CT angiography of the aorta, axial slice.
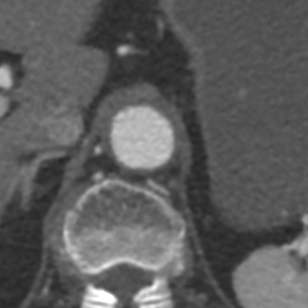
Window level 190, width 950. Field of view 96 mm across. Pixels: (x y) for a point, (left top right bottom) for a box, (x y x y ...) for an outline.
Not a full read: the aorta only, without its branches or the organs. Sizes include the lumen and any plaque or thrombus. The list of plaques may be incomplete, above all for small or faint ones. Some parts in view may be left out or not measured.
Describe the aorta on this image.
Aorta outline (120 88 144 88 173 108 177 134 171 155 163 163 155 167 129 167 102 136 102 106): single lumen, without aneurysm or stenosis, 26 x 23 mm. Lumen: outline (138 105 146 105 164 116 173 130 171 155 155 167 129 167 113 151 113 117 118 112 122 118 132 118), on the posterior side, about 400 HU. Non-calcified wall material: (126 95), along the anterior wall, near 60 HU.